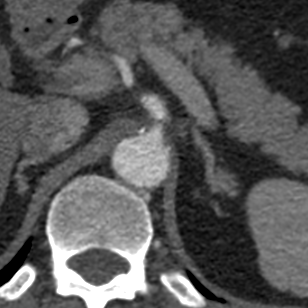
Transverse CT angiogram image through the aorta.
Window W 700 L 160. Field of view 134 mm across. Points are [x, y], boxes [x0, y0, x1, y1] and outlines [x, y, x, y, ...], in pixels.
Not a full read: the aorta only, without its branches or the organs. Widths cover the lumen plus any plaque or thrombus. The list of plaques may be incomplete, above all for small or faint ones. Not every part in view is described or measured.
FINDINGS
Aorta outline [141, 130, 148, 130, 167, 150, 166, 175, 155, 185, 135, 185, 122, 177, 113, 165, 118, 144, 122, 140, 133, 138]: no aneurysm, dissection or stenosis, diameter about 24 mm.
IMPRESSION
No aneurysm, dissection or stenosis here.